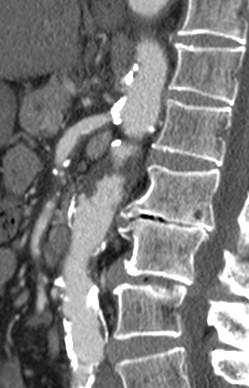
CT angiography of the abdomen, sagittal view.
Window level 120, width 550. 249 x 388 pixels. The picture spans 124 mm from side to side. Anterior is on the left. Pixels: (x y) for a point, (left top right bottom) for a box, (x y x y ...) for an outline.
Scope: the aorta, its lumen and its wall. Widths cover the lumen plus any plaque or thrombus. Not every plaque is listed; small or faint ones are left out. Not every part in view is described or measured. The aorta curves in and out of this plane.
Aorta:
Aorta from the diaphragm to the abdominal part outline (142 41 151 41 158 45 165 60 166 69 159 92 159 107 154 130 140 134 119 124 118 120 112 122 106 118 110 116 108 112 114 103 127 94 122 89 124 76 132 70 132 64 138 60 138 47): not aneurysmal, dissected or narrowed, up to about 20 mm wide on this picture. Calcified plaque: (117 120); (118 105); (129 76); (151 129).
Abdominal aorta outline (118 140 137 148 125 155 130 158 133 184 114 214 105 246 88 266 98 288 107 340 98 368 72 368 60 311 63 302 57 298 64 292 55 286 68 258 68 210 75 193 95 180 91 176 112 164 110 143): thickened wall, lumen only mildly narrowed, greatest width here about 23 mm. Lumen: outline (114 174 123 179 121 198 110 204 111 221 84 270 94 284 86 304 97 312 103 356 82 368 73 349 72 324 63 311 64 267 71 252 73 215 80 204 77 198 82 193 90 201 98 182). Non-calcified plaque or thrombus: (101 330); (118 206); (123 170). Calcified plaque: (59 282); (69 346); (71 209); (93 299); (103 245); (117 142).
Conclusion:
Wall thickening (plaque or thrombus) of the abdominal aorta. Calcified plaque.